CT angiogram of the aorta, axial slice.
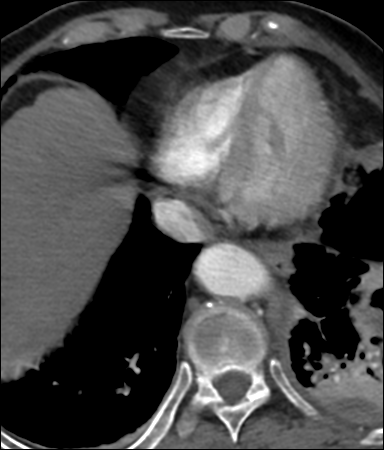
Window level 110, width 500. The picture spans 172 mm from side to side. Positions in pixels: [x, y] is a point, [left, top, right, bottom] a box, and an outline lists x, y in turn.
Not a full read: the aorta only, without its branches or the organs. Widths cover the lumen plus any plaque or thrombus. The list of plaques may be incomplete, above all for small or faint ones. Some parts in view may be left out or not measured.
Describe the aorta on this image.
Aorta [194, 243, 269, 299]: single lumen, without aneurysm or stenosis, about 24 mm wide, cut at a slant. Contrast-filled lumen: about 250 HU. Non-calcified wall material: [262, 293], on the left posterior side, near 80 HU.